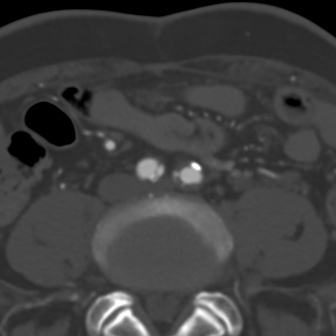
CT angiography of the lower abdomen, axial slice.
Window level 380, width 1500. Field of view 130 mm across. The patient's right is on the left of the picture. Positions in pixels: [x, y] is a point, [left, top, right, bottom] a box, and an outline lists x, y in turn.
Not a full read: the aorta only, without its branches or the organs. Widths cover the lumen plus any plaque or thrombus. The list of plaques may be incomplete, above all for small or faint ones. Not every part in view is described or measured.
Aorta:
Right iliac artery [137, 159, 162, 179]: not aneurysmal, dissected or narrowed, short axis about 8 mm (oblique cut). Lumen: [145, 167], near 610 HU.
Left iliac artery [179, 163, 200, 184]: not aneurysmal, dissected or narrowed, about 7 mm wide, cut at a slant. Lumen: [188, 176]. Calcified plaque: [196, 166], on the left anterior side.
Conclusion:
No aneurysm, dissection or stenosis here. Atherosclerosis, with calcified plaque.